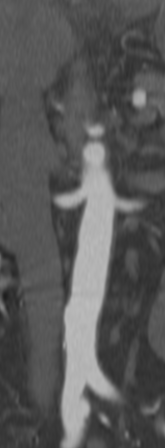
CT angiogram of the abdomen, coronal view.
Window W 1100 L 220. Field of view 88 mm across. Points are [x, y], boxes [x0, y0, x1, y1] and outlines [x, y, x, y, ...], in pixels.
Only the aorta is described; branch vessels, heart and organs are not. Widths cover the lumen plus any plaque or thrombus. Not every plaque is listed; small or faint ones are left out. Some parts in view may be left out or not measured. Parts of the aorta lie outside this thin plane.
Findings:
Abdominal aorta outline [89, 143, 100, 143, 103, 148, 103, 168, 117, 198, 112, 218, 116, 232, 96, 318, 100, 324, 95, 341, 98, 371, 81, 395, 62, 395, 66, 365, 61, 351, 62, 320, 72, 293, 77, 231, 86, 206, 76, 193, 84, 179, 84, 148]: not aneurysmal, dissected or narrowed, greatest width here about 20 mm. Non-calcified plaque or thrombus: [113, 239], near 60 HU.
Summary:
No aneurysm, dissection or stenosis here. Atherosclerosis, with non-calcified plaque or thrombus.